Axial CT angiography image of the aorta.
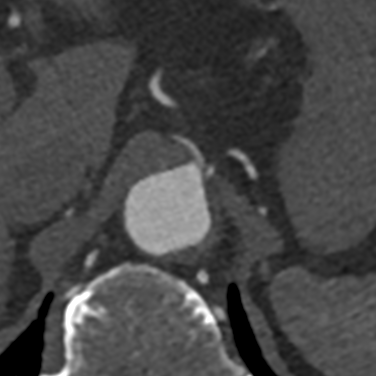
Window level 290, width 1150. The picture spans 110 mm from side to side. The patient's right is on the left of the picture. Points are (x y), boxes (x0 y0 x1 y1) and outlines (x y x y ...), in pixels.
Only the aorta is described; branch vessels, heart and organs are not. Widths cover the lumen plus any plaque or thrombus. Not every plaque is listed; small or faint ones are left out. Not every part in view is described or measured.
Findings:
Aorta outline (186 161 200 166 200 185 210 226 195 243 166 252 144 250 125 226 125 201 130 189 147 177 179 168): no aneurysm, dissection or stenosis, 27 x 24 mm.
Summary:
No aneurysm, dissection or stenosis here.